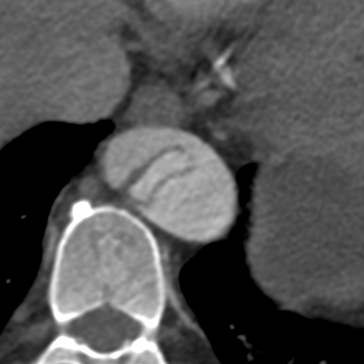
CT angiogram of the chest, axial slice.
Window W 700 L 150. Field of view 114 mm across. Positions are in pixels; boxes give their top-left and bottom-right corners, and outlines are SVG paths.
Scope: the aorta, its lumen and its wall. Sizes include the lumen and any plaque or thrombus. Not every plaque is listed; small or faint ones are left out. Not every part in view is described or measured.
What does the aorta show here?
Descending aorta: x1=107 y1=127 x2=234 y2=239
- finding: dissection, with two lumens
- size: about 29 mm wide, cut at a slant
- true lumen: outline M144 127L171 129L174 138H184L183 145L172 147L175 152L172 158L191 162L181 173L163 175L152 190L142 192L136 199L130 194V188L169 149L158 150L133 167L116 186L107 179V151L116 138Z, on the right anterior side
- false lumen: outline M190 136L198 138L217 155L232 181V218L211 239L176 235L139 209L149 206L152 200L150 197L142 201L139 198L142 193L159 191L170 176L187 174L201 162L175 157L178 151H184L182 147Z, on the left posterior side, about 240 HU